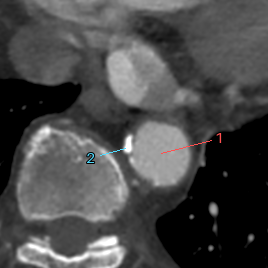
CT angiogram of the aorta, axial slice.
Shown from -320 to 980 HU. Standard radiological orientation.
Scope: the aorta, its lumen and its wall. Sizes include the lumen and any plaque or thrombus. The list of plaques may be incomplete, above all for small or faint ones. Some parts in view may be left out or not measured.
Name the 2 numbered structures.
1. Patent lumen of the aorta.
2. Calcified plaque in the aorta.
No aneurysm, dissection or stenosis here. Atherosclerosis, with aortic wall calcification.